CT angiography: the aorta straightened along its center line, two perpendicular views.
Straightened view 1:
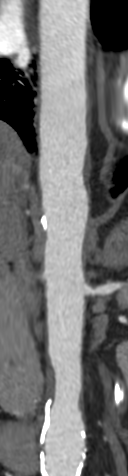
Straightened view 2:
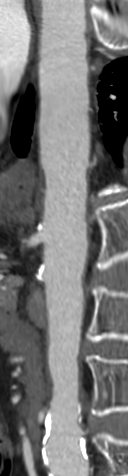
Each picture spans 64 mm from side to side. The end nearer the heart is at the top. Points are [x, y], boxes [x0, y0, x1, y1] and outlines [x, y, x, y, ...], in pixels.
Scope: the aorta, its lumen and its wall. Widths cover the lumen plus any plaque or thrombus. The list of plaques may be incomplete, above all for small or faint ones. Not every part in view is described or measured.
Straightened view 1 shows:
Aorta from the descending thoracic part to the abdominal part [39, 0, 92, 475]: no aneurysm, dissection or stenosis, up to about 26 mm wide on this picture. Non-calcified wall material: outline [49, 365, 54, 371, 53, 398, 46, 397, 48, 394, 46, 373]; outline [86, 152, 92, 155, 88, 190, 83, 178]; [89, 109]. Calcified plaque: [43, 220]; [45, 475]; [46, 424]; [78, 472]; [83, 434].
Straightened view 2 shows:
Aorta from the descending thoracic part to the abdominal part [36, 0, 92, 475]: single lumen, without aneurysm or stenosis, greatest width here about 25 mm. Non-calcified wall material: [42, 182]; [49, 386]. Calcified plaque: [41, 270]; [48, 422]; [82, 442].
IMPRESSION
No aneurysm, dissection or stenosis here. Atherosclerosis, with calcified and non-calcified wall material.